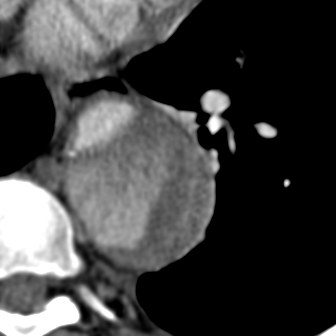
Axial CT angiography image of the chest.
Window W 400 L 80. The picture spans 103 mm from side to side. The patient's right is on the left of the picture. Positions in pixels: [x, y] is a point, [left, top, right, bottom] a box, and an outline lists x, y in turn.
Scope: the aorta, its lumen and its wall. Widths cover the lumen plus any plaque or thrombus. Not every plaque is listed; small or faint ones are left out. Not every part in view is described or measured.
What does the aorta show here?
Descending aorta [68, 102, 213, 262]: dissection, short axis about 44 mm (oblique cut). True lumen: outline [99, 102, 124, 102, 133, 109, 133, 115, 104, 144, 76, 149, 79, 120], on the right anterior side, near 170 HU. False lumen: outline [91, 171, 96, 179, 88, 180, 79, 195, 71, 196, 68, 181, 72, 175], on the right side; outline [129, 185, 136, 188, 136, 198, 148, 201, 144, 231, 130, 247, 119, 243, 101, 245, 94, 226, 89, 226, 81, 216, 83, 201, 89, 200, 93, 192, 99, 196, 104, 189, 114, 202, 121, 200], on the right posterior side. Non-calcified wall material: outline [135, 108, 180, 121, 205, 153, 213, 183, 200, 234, 173, 256, 150, 262, 106, 249, 132, 248, 145, 231, 151, 199, 145, 177, 132, 171, 137, 183, 121, 199, 95, 168, 70, 172, 78, 150, 104, 145], on the left side, about 40 HU.